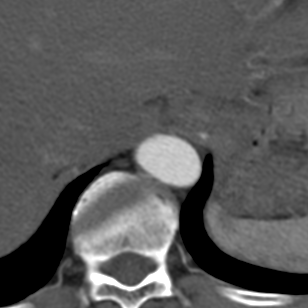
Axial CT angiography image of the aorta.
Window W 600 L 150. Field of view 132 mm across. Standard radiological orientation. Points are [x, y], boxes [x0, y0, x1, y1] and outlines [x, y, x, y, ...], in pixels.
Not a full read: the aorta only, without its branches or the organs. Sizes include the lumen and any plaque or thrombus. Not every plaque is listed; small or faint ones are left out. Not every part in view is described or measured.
Findings:
Aorta outline [153, 135, 175, 135, 196, 151, 200, 161, 200, 173, 192, 184, 164, 184, 140, 166, 136, 159, 137, 146]: single lumen, without aneurysm or stenosis, about 21 mm wide, cut at a slant.
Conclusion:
No aneurysm, dissection or stenosis here.